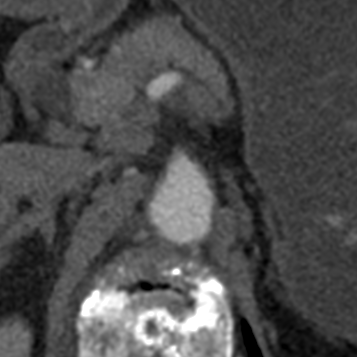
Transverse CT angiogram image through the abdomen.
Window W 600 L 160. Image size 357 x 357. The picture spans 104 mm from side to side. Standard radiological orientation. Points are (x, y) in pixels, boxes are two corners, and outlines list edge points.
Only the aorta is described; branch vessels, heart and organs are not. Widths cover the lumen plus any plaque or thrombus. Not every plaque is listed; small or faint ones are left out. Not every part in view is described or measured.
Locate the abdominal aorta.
Outline (172, 164) (193, 164) (212, 193) (209, 230) (190, 244) (163, 237) (148, 213) (148, 204).
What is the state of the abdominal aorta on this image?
No aneurysm, dissection or stenosis.
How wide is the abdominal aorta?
Short axis about 18 mm (oblique cut).
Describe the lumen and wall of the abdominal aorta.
Lumen: about 240 HU.